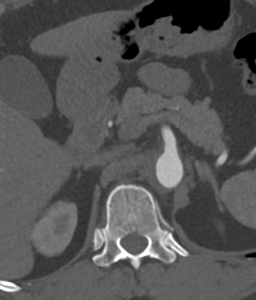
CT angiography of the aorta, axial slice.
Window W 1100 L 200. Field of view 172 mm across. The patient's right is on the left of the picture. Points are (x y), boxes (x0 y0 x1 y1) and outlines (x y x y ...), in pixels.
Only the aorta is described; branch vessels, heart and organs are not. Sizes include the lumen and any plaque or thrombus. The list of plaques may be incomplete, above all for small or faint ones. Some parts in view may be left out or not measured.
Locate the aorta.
(145 150 182 189).
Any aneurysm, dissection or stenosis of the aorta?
Mild dilatation; no dissection or stenosis.
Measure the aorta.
27 x 25 mm.
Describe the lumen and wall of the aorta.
Patent lumen: outline (164 150 175 153 182 165 182 176 180 180 171 187 166 187 160 183 156 175 156 163), along the left wall, near 430 HU. Non-calcified plaque or thrombus: outline (158 153 161 154 155 163 155 175 159 183 165 187 165 189 153 187 145 176 147 161), on the right side.